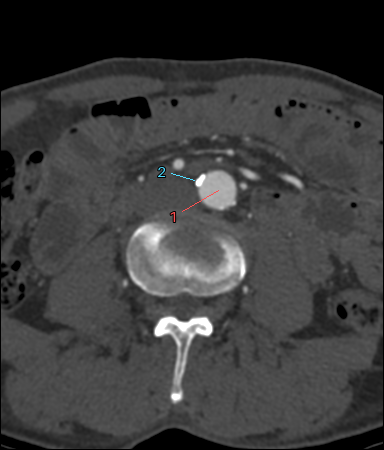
Transverse CT angiogram image through the abdomen.
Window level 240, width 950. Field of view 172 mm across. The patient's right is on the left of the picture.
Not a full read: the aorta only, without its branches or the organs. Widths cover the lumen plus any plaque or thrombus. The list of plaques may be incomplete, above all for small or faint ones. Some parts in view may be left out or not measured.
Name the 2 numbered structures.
1. Patent lumen of the abdominal aorta.
2. Wall calcification in the abdominal aorta.
No aneurysm, dissection or stenosis here. Atherosclerosis, with aortic wall calcification.